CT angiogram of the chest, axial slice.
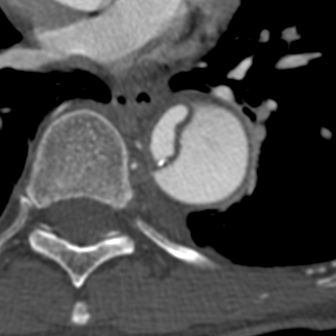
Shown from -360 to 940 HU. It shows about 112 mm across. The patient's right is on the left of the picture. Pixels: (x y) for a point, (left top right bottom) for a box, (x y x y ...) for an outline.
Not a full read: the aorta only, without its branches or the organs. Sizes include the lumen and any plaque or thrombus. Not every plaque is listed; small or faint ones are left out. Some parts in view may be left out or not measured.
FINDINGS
Descending aorta (150 102 256 204): dissection, diameter about 36 mm. True lumen: outline (175 104 184 104 187 115 175 127 173 151 166 158 155 161 150 152 152 129), on the right anterior side. False lumen: outline (193 102 223 107 231 111 243 127 247 139 247 168 243 182 228 200 188 204 172 198 154 182 152 172 162 169 180 151 178 139 192 117), about 600 HU. Calcified plaque: (161 162), on the right side.
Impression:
Dissection of the descending aorta. Aortic wall calcification.